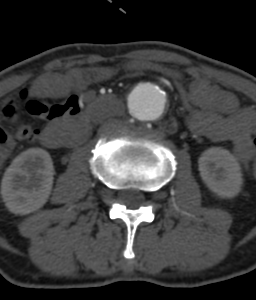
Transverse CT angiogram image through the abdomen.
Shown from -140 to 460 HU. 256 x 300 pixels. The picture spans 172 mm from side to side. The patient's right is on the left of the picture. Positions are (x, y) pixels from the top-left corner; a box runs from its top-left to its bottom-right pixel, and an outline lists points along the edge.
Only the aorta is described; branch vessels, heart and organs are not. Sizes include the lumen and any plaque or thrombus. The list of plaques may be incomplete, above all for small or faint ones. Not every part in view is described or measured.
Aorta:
Abdominal aorta (128, 83)-(168, 122): mild dilatation, 28 x 26 mm. Contrast-filled lumen: outline (140, 83) (150, 83) (154, 85) (155, 86) (150, 89) (151, 91) (156, 94) (159, 99) (165, 101) (162, 112) (154, 119) (141, 120) (129, 112) (128, 96), near 250 HU.
Conclusion:
Mild dilatation of the abdominal aorta.